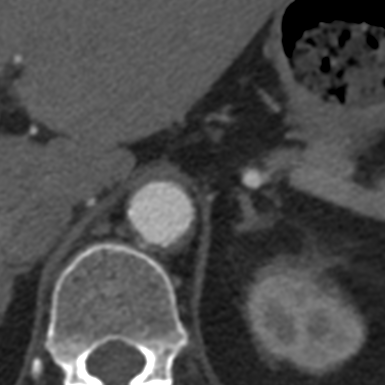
CT angiogram of the aorta, axial slice.
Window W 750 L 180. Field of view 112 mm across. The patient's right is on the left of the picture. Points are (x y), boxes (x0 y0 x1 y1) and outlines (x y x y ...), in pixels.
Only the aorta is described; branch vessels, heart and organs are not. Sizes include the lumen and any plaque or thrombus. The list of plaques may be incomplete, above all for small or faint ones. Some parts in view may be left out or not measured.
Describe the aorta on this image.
Aorta (131 183 190 241): single lumen, without aneurysm or stenosis, diameter about 17 mm. Patent lumen: about 300 HU.